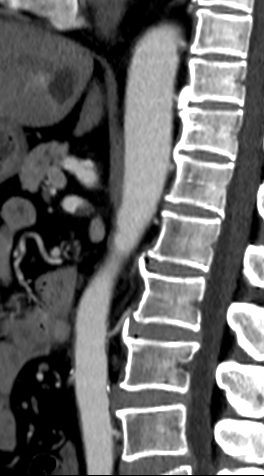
Sagittal CT angiography reformat of the abdominal aorta.
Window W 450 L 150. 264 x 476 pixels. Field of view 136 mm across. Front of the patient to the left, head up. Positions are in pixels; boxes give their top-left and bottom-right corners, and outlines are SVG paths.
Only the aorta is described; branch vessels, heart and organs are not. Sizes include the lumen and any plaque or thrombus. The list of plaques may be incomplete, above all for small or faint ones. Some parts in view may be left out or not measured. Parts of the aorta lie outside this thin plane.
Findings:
Aorta from the diaphragm to the abdominal part outline M155 27L177 32L170 152L156 203L112 277L105 320L107 411L117 428L111 463L85 443L70 373L76 355L69 348L80 302L114 252L123 203L129 72L137 45Z: no aneurysm, dissection or stenosis, up to about 23 mm wide on this picture. Non-calcified wall material: (x=73, y=348). Calcified plaque: (x=107, y=388).
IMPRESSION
No aneurysm, dissection or stenosis here. Atherosclerosis, with calcified and non-calcified wall material.